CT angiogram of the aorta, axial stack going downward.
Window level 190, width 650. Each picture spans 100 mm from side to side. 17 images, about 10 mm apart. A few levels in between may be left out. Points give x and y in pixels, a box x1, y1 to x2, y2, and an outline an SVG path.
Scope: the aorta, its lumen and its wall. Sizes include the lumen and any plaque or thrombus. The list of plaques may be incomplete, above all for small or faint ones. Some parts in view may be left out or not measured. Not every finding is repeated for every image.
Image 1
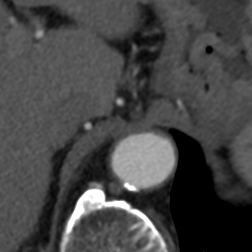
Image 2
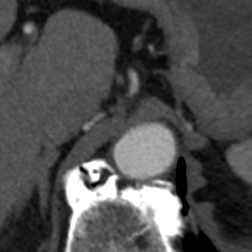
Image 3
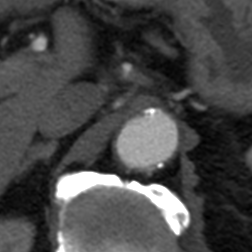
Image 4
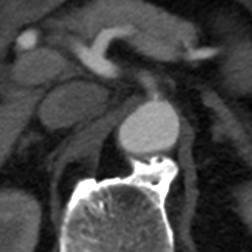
Image 3. Aorta x1=113 y1=106 x2=178 y2=171: single lumen, without aneurysm or stenosis, 28 x 23 mm. Wall calcification: (x=160, y=165), along the left posterior wall.
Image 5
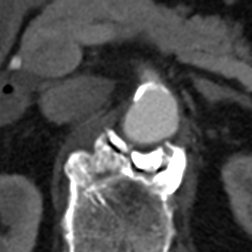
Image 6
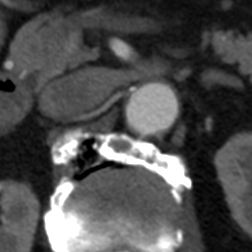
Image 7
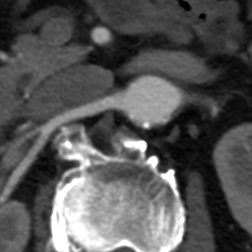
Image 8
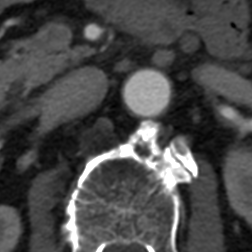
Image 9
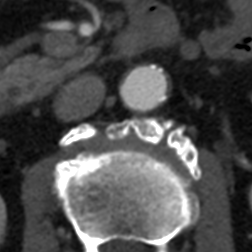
Image 9. Abdominal aorta x1=120 y1=62 x2=171 y2=115: no aneurysm, dissection or stenosis, about 20 mm across. Contrast-filled lumen: (x=144, y=89).
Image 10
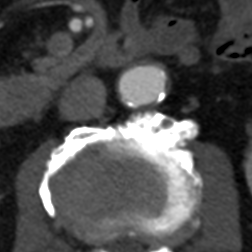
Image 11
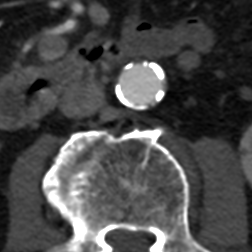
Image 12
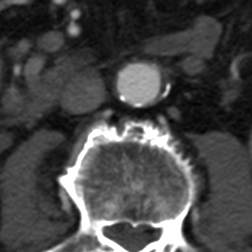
Image 11. Abdominal aorta x1=115 y1=60 x2=166 y2=110: not aneurysmal, dissected or narrowed, about 21 mm across. Contrast-filled lumen: (x=139, y=84). Wall calcification: (x=119, y=94), along the right posterior wall; (x=157, y=69), on the left anterior side; (x=160, y=94), on the left posterior side.
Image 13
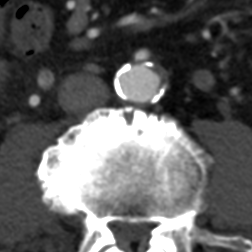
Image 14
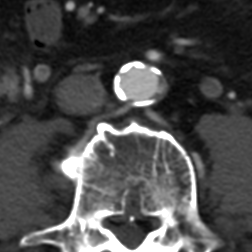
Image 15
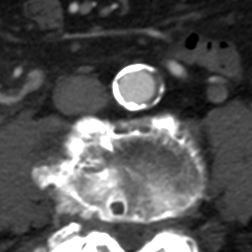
Image 14. Abdominal aorta x1=112 y1=60 x2=165 y2=108: single lumen, without aneurysm or stenosis, about 20 mm across. Contrast-filled lumen: (x=139, y=85). Wall calcification: (x=120, y=94), along the right wall; (x=126, y=67), along the anterior wall; (x=140, y=103), along the posterior wall.
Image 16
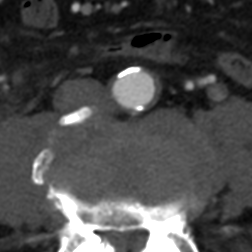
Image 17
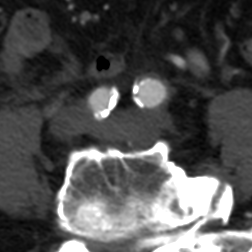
Image 17. Right iliac artery x1=90 y1=87 x2=116 y2=115: not aneurysmal, dissected or narrowed, about 10 mm wide, cut at a slant. Contrast-filled lumen: (x=98, y=99). Wall calcification: (x=112, y=102), along the left wall. Left iliac artery x1=134 y1=75 x2=166 y2=108: not aneurysmal, dissected or narrowed, short axis about 13 mm (oblique cut). Contrast-filled lumen: (x=152, y=92). Wall calcification: (x=135, y=89), along the right anterior wall; (x=138, y=102), along the right posterior wall.
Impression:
No aneurysm, dissection or stenosis on these images. Atherosclerosis, with calcified and non-calcified wall material.